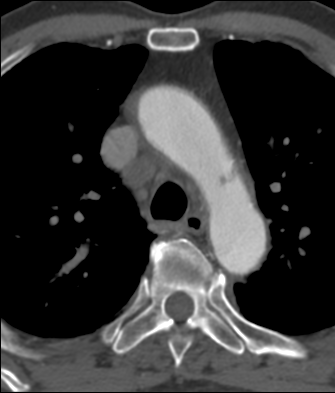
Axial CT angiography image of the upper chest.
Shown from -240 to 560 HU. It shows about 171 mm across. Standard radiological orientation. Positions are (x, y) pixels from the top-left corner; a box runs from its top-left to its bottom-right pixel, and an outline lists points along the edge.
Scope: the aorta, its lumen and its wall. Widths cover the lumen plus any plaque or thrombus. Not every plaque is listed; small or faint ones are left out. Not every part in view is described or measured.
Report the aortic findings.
Aortic arch outline (156, 89) (172, 89) (195, 102) (211, 120) (223, 150) (235, 161) (241, 183) (253, 202) (253, 211) (260, 218) (264, 231) (264, 250) (245, 271) (229, 270) (216, 256) (211, 237) (211, 207) (203, 187) (187, 169) (147, 137) (140, 121) (140, 104) (149, 92): single lumen, without aneurysm or stenosis, cut lengthwise, about 29 mm wide.